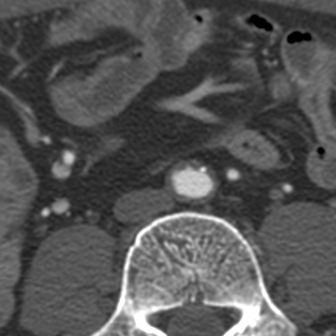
Transverse CT angiography image through the abdomen.
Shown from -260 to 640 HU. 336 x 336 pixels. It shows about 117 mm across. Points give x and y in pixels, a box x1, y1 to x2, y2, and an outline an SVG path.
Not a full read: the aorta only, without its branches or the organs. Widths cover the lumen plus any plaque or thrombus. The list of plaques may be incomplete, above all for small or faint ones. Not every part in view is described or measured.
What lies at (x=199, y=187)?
Lumen of the abdominal aorta.
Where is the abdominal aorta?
x1=171 y1=160 x2=214 y2=203.
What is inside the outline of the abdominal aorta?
Lumen: outline M188 168L206 173L212 182V187L204 195L192 197L176 191L173 176Z, 55% of the cross-section. Non-calcified wall material: outline M188 160L200 162V167L195 170L188 167L173 173L178 164Z, along the anterior wall, near 70 HU.
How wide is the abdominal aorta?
Measuring 16 by 15 mm.
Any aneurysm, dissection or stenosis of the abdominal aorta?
Thickened wall, lumen only mildly narrowed.